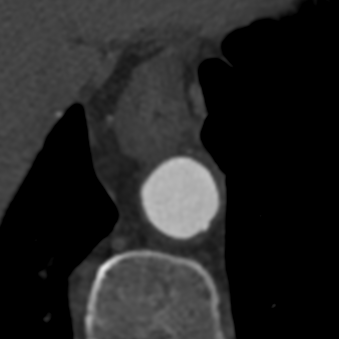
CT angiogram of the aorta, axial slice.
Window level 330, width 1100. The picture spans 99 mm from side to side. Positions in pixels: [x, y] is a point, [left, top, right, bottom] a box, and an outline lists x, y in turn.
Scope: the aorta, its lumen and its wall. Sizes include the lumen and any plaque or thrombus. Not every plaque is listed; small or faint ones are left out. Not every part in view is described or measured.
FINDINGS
Aorta [140, 156, 219, 238]: no aneurysm, dissection or stenosis, 24 x 23 mm.
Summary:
No aneurysm, dissection or stenosis here.